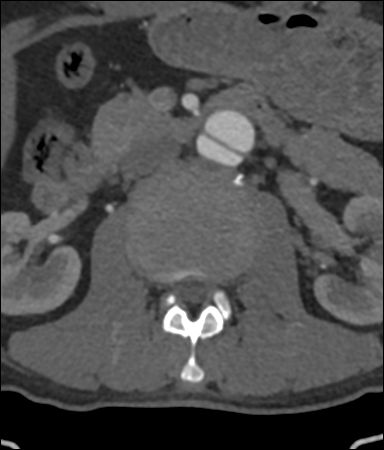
CT angiogram of the abdomen, axial slice.
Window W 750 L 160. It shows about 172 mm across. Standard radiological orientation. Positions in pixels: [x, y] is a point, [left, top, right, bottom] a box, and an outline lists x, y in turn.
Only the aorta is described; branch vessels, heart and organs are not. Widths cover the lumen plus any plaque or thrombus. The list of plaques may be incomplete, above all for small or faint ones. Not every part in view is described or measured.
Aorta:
Abdominal aorta [198, 111, 252, 164]: dissection, diameter about 24 mm. True lumen: outline [201, 135, 240, 156, 240, 160, 236, 164, 225, 164, 205, 156, 198, 150, 198, 138], along the right posterior wall, near 300 HU. False lumen: outline [222, 111, 238, 113, 251, 126, 252, 143, 247, 150, 231, 147, 206, 130, 207, 120], along the left anterior wall, about 280 HU.
Summary:
Dissection of the abdominal aorta.